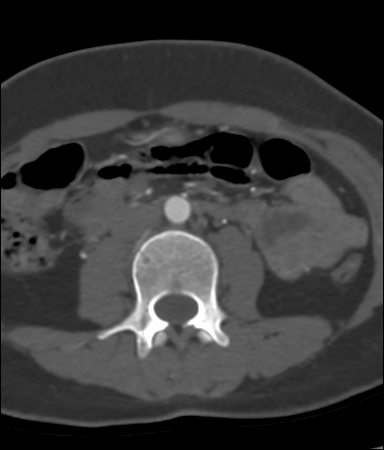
CT angiography of the abdomen, axial slice.
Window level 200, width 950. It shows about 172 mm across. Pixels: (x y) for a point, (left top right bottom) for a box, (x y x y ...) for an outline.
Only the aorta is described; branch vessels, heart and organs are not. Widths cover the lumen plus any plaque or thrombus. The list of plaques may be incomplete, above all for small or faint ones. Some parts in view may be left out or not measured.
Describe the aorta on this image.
Abdominal aorta: (165 197 189 221)
- finding: normal
- size: 12 x 11 mm
- patent lumen: about 370 HU